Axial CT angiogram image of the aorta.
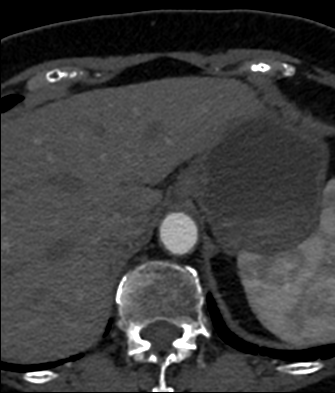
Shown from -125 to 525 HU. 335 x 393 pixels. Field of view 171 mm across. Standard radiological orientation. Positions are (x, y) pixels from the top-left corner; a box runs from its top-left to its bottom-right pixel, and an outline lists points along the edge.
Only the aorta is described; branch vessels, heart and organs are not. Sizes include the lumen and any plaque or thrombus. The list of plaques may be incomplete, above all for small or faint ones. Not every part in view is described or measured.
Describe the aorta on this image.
Aorta: (160, 214)-(197, 253)
- finding: not aneurysmal, dissected or narrowed
- size: measuring 21 by 19 mm